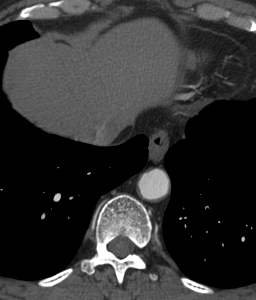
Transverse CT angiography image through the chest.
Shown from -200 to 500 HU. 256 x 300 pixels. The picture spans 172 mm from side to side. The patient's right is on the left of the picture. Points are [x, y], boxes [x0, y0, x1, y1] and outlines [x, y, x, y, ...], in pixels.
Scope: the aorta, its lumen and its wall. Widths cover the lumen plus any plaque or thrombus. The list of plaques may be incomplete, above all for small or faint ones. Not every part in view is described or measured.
Findings:
Descending aorta outline [153, 170, 159, 170, 165, 175, 167, 179, 167, 189, 166, 192, 159, 197, 147, 198, 142, 194, 139, 182, 146, 173]: not aneurysmal, dissected or narrowed, about 20 mm across.
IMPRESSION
No aneurysm, dissection or stenosis here.